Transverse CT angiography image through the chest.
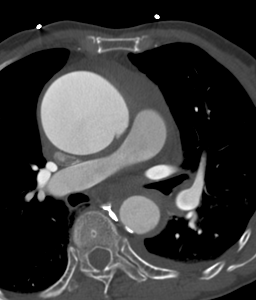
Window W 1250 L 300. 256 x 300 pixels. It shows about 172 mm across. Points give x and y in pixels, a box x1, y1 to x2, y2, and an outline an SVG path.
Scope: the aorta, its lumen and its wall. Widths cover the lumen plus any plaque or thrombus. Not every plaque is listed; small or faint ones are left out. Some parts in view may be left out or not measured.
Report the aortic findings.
Ascending aorta: x1=40 y1=70 x2=129 y2=155
- finding: aneurysmal
- size: 60 x 57 mm
- contrast-filled lumen: about 610 HU
Descending thoracic aorta: x1=118 y1=195 x2=159 y2=234
- finding: single lumen, without aneurysm or stenosis
- size: 28 x 27 mm
- calcified plaque: (x=129, y=230), on the right posterior side